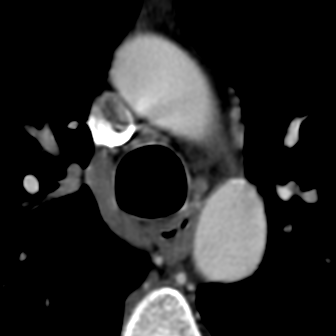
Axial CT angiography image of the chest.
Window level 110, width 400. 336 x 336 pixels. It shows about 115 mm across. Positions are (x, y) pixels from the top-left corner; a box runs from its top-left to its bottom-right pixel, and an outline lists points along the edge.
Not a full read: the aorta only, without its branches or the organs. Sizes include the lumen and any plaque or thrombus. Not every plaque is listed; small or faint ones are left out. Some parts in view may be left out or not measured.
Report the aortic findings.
Ascending aorta outline (137, 38) (157, 38) (167, 42) (197, 70) (208, 100) (208, 123) (198, 136) (175, 133) (153, 123) (139, 115) (121, 95) (115, 81) (115, 64) (121, 50): single lumen, without aneurysm or stenosis, about 25 mm wide, cut at a slant.
Descending thoracic aorta outline (234, 180) (241, 180) (251, 188) (261, 204) (263, 246) (259, 259) (243, 275) (236, 279) (211, 279) (198, 266) (196, 258) (199, 219) (207, 201): no aneurysm, dissection or stenosis, short axis about 23 mm (oblique cut). Lumen: near 180 HU.